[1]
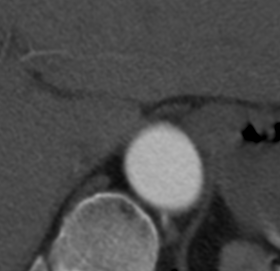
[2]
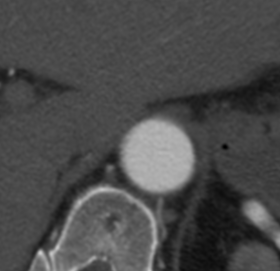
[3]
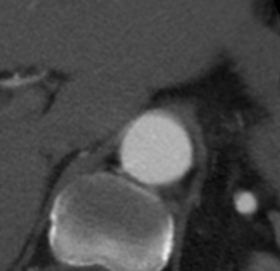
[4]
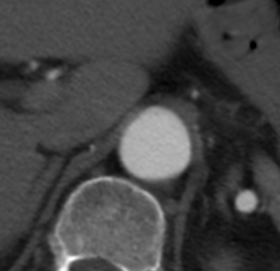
Axial CT angiogram series of the aorta from top to bottom.
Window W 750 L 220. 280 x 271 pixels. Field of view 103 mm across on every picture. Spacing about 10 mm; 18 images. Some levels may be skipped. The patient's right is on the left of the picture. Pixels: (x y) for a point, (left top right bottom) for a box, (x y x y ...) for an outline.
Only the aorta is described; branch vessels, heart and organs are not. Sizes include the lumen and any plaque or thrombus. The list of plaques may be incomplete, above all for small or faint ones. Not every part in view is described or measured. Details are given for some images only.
Image 3. Aorta (121 115 189 183): single lumen, without aneurysm or stenosis, diameter about 26 mm.
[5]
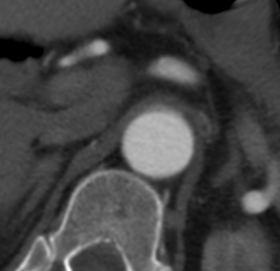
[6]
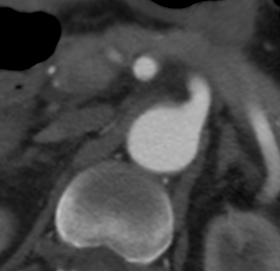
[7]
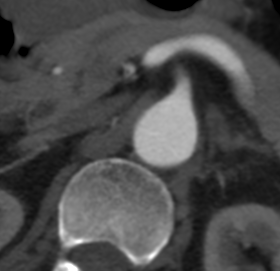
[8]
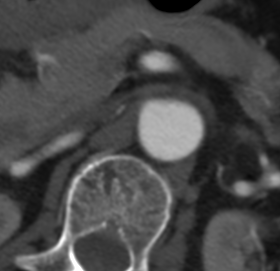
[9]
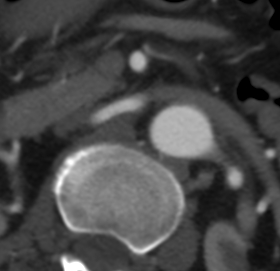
Image 9. Abdominal aorta (152 106 211 155): single lumen, without aneurysm or stenosis, measuring 23 by 18 mm.
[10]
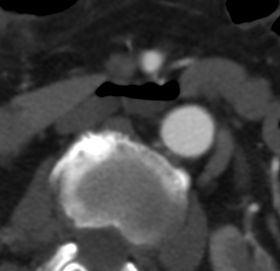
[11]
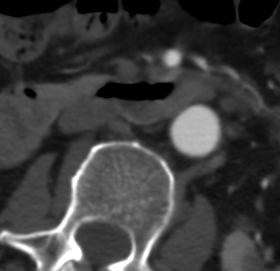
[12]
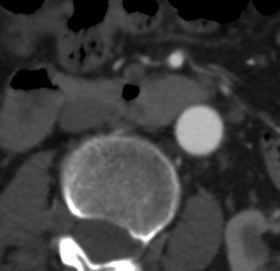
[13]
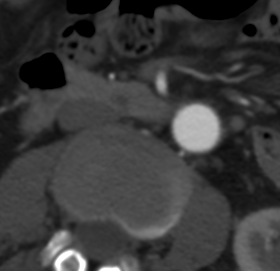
Image 10. Abdominal aorta (163 107 213 154): not aneurysmal, dissected or narrowed, diameter about 18 mm.
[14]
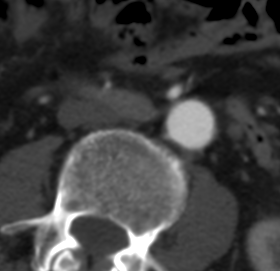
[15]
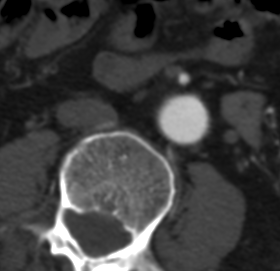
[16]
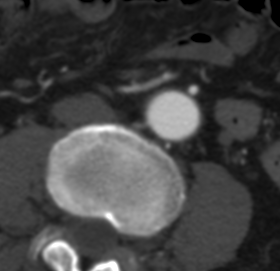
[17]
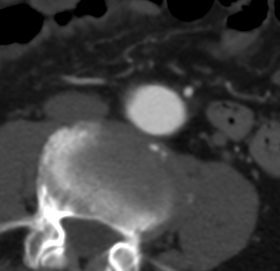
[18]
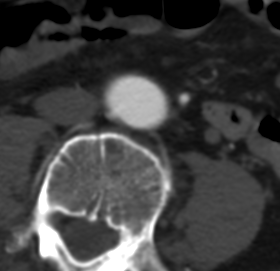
Image 15. Abdominal aorta (161 96 205 141): not aneurysmal, dissected or narrowed, about 17 mm across.
Impression:
No aneurysm, dissection or stenosis on these images. Non-calcified plaque or thrombus.